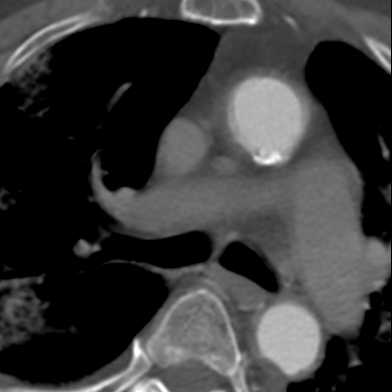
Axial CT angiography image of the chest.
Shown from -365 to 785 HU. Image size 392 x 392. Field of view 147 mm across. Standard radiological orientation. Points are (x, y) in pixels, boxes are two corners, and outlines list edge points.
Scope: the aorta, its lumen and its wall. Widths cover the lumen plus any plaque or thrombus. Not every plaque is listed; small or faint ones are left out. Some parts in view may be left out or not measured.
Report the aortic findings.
Ascending aorta outline (259, 72) (289, 74) (301, 81) (313, 98) (311, 123) (289, 153) (275, 162) (256, 161) (239, 152) (226, 141) (215, 124) (215, 103) (223, 90) (236, 79): borderline calibre; not dissected or narrowed, diameter about 35 mm. Contrast-filled lumen: outline (256, 77) (282, 81) (305, 104) (304, 131) (287, 155) (282, 152) (280, 143) (266, 153) (247, 149) (235, 139) (228, 123) (231, 93) (243, 81). Non-calcified plaque or thrombus: outline (239, 78) (241, 82) (230, 93) (227, 123) (234, 139) (247, 150) (246, 155) (226, 141) (215, 124) (215, 103) (223, 90), on the right side; outline (259, 72) (289, 74) (301, 81) (313, 98) (311, 123) (306, 123) (306, 104) (293, 89) (278, 78) (259, 77), on the left anterior side. Calcified plaque: (267, 161), along the posterior wall.
Descending thoracic aorta outline (284, 302) (298, 304) (310, 313) (318, 322) (323, 340) (318, 362) (307, 373) (293, 378) (271, 373) (260, 362) (255, 348) (260, 317) (271, 306): not aneurysmal, dissected or narrowed, diameter about 27 mm. Non-calcified plaque or thrombus: (273, 368), on the right posterior side.